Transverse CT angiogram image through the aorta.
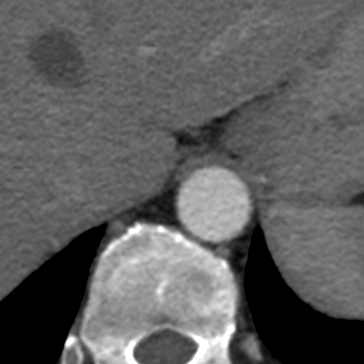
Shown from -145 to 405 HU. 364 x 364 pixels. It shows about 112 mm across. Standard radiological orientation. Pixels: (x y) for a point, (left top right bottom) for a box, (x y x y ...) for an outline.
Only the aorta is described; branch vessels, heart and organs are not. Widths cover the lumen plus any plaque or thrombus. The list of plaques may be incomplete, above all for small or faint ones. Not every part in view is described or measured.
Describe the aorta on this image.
Aorta: (175 169 248 240)
- finding: no aneurysm, dissection or stenosis
- size: 23 x 22 mm